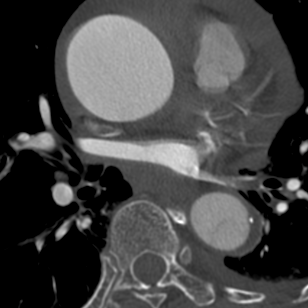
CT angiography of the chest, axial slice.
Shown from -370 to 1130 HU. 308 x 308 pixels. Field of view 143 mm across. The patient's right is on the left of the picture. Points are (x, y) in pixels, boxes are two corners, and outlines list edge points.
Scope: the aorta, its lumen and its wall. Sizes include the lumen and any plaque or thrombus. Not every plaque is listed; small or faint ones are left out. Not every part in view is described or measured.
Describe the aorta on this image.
Proximal ascending aorta: outline (103, 14) (143, 14) (163, 34) (173, 60) (173, 91) (169, 102) (150, 117) (140, 121) (104, 120) (90, 115) (71, 92) (64, 66) (64, 46) (67, 38) (80, 24)
- finding: aneurysmal dilatation
- size: measuring 54 by 50 mm
- patent lumen: about 610 HU
Descending thoracic aorta: outline (210, 192) (235, 194) (254, 218) (254, 227) (248, 233) (246, 241) (235, 250) (220, 251) (208, 246) (196, 235) (189, 223) (192, 203) (202, 194)
- finding: not aneurysmal, dissected or narrowed
- size: diameter about 29 mm
- patent lumen: about 460 HU
- wall calcification: (251, 220), on the left side